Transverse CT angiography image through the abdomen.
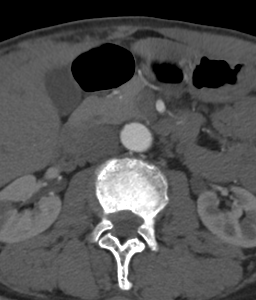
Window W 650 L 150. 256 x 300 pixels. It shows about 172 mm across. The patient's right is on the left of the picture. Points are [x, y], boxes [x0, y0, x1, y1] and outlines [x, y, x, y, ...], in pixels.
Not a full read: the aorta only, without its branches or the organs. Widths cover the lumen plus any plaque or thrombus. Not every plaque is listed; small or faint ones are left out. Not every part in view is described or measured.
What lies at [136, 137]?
Lumen of the abdominal aorta.
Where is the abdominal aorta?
[121, 123, 150, 150].
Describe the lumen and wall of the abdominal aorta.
Lumen: about 260 HU.
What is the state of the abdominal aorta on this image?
No aneurysm, dissection or stenosis.
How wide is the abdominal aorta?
About 20 mm across.